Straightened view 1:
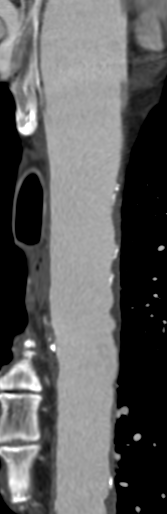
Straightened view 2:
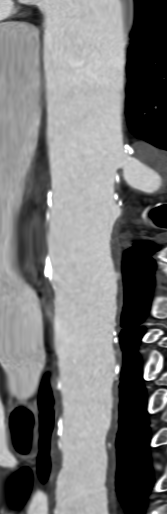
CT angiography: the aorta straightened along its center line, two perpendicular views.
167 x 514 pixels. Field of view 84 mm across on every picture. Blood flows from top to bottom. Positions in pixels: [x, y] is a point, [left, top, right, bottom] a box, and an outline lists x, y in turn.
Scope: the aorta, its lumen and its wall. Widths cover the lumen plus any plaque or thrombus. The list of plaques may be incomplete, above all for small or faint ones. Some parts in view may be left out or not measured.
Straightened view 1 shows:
Aorta from the ascending part to the descending thoracic part: [40, 0, 126, 513]
- finding: wider than usual
- size: up to about 42 mm wide on this picture
- non-calcified plaque or thrombus: outline [109, 491, 114, 494, 116, 500, 114, 513, 106, 513, 104, 499]; outline [116, 273, 119, 274, 117, 281, 120, 284, 116, 300, 119, 308, 120, 325, 118, 329, 120, 332, 118, 339, 114, 340, 112, 331, 115, 321, 109, 314, 109, 309, 114, 301, 110, 288]; outline [117, 202, 119, 203, 117, 210, 119, 216, 118, 241, 114, 238, 111, 216, 112, 206]
- wall calcification: [53, 350]; [54, 346]; [110, 279]; [110, 482]
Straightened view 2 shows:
Aorta from the ascending part to the descending thoracic part: outline [19, 0, 120, 0, 128, 33, 120, 131, 140, 161, 118, 190, 124, 206, 117, 225, 122, 298, 113, 318, 119, 371, 110, 406, 117, 417, 110, 484, 115, 513, 51, 513, 51, 491, 58, 484, 51, 483, 58, 479, 50, 475, 55, 307, 43, 273, 52, 179, 45, 15, 35, 3]
- finding: mildly dilated
- size: greatest width here about 40 mm
- non-calcified plaque or thrombus: [108, 480]; [115, 247]
- wall calcification: [48, 270]; [49, 201]; [60, 431]
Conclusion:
Mild dilatation of the ascending aorta, aortic arch and descending thoracic aorta. Calcified plaque and non-calcified plaque or thrombus.